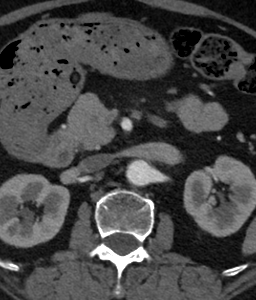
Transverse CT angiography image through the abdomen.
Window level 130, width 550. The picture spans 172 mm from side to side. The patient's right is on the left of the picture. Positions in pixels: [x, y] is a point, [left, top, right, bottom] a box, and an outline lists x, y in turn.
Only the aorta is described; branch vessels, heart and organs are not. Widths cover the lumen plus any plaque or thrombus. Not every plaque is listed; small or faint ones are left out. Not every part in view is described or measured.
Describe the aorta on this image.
Abdominal aorta: [127, 160, 153, 184]
- finding: no aneurysm, dissection or stenosis
- size: 18 x 16 mm